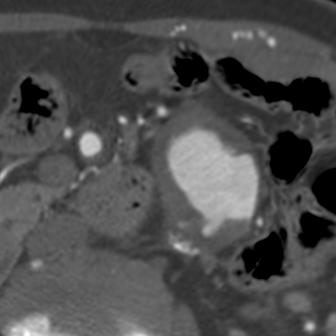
Transverse CT angiography image through the abdomen.
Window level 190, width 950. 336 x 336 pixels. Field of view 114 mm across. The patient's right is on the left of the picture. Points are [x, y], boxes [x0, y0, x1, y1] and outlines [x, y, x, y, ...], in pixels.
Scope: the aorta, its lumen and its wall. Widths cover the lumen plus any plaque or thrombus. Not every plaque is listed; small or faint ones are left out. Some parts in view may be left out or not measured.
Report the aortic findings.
Abdominal aorta: outline [183, 115, 201, 115, 213, 123, 225, 125, 255, 153, 255, 208, 243, 234, 223, 250, 185, 254, 171, 246, 173, 226, 161, 199, 161, 179, 153, 167, 153, 151, 169, 127]
- finding: aneurysmal dilatation
- size: about 35 mm wide, cut at a slant
- contrast-filled lumen: [216, 180], about 370 HU
- non-calcified plaque or thrombus: [178, 206]